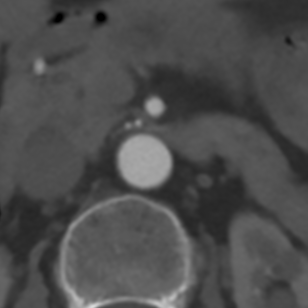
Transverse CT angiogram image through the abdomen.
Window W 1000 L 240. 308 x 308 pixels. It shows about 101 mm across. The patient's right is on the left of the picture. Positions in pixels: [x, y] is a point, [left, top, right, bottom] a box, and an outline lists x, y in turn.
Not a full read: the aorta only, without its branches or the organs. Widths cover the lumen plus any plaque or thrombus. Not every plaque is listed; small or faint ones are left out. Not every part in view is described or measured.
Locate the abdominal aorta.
[121, 137, 169, 183].
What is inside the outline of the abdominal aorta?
Patent lumen: near 380 HU.
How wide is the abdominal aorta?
About 16 mm across.
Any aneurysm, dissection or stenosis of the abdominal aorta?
No aneurysm, dissection or stenosis.